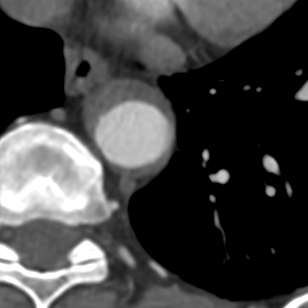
CT angiography of the chest, axial slice.
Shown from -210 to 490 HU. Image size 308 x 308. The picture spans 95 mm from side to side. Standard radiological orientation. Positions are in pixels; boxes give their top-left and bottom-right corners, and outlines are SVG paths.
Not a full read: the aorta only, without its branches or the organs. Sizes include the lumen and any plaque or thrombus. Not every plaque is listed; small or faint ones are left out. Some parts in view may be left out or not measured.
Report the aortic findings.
Descending aorta outline M110 84H139L155 92L167 106V152L149 172H126L112 165L90 137L88 104L99 90Z: non-enhancing thickening of the wall, measuring 29 by 25 mm. Lumen: (x=133, y=134), 65% of the cross-section, near 310 HU. Wall thickening: outline M110 84H139L155 92L165 102L167 113L164 115L147 102L125 100L103 113L91 133L88 104L99 90Z, along the anterior wall; (x=145, y=169), on the left posterior side.